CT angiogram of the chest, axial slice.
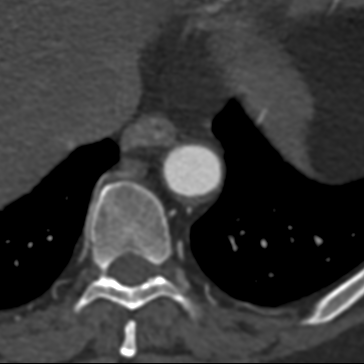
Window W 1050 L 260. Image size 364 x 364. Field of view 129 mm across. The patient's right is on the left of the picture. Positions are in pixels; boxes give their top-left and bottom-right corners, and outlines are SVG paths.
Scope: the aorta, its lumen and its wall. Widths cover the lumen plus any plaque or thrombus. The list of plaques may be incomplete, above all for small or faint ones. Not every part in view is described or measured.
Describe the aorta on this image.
Descending aorta x1=164 y1=146 x2=220 y2=204: not aneurysmal, dissected or narrowed, measuring 21 by 20 mm. Contrast-filled lumen: about 490 HU. Non-calcified plaque or thrombus: outline M210 191L213 195L202 202H185L186 197L202 196Z, on the posterior side.